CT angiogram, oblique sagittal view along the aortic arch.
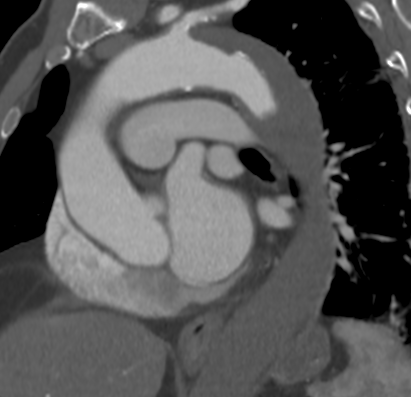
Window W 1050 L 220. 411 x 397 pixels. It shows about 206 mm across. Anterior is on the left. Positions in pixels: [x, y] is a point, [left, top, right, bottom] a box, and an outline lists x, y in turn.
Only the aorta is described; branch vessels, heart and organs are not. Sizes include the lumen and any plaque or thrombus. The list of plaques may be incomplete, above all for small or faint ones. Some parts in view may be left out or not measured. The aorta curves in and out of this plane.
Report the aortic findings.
Aorta from the ascending part to the arch: outline [164, 31, 173, 44, 185, 86, 163, 98, 120, 103, 102, 127, 114, 160, 129, 167, 70, 168, 61, 163, 66, 139, 84, 117, 101, 75, 119, 54, 135, 45, 108, 42, 149, 42, 149, 37]
- finding: single lumen, without dissection or stenosis; this cut does not show the true width
- size: only partly in this plane
- non-calcified plaque or thrombus: [174, 91]
Aorta from the arch to the diaphragm: outline [216, 15, 224, 20, 211, 27, 278, 52, 312, 90, 324, 132, 318, 155, 326, 174, 322, 209, 336, 249, 321, 299, 278, 356, 255, 374, 245, 396, 191, 394, 225, 324, 249, 294, 274, 277, 294, 247, 301, 200, 285, 159, 239, 103, 227, 93, 179, 93, 186, 84, 164, 30]
- finding: non-enhancing wall thickening beside a narrowed lumen
- size: up to about 32 mm wide on this picture
- patent lumen: outline [185, 22, 191, 22, 192, 25, 187, 33, 196, 42, 215, 47, 229, 56, 233, 54, 247, 62, 252, 62, 254, 70, 267, 82, 275, 108, 260, 117, 256, 116, 232, 91, 211, 86, 187, 86, 169, 33, 173, 24, 184, 24]
- wall thickening: [207, 89]; [220, 19]; [268, 314]